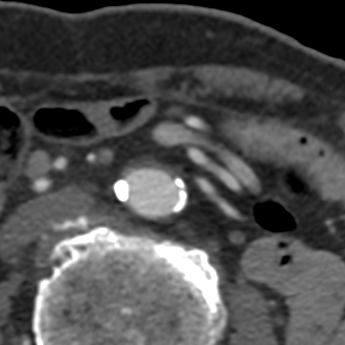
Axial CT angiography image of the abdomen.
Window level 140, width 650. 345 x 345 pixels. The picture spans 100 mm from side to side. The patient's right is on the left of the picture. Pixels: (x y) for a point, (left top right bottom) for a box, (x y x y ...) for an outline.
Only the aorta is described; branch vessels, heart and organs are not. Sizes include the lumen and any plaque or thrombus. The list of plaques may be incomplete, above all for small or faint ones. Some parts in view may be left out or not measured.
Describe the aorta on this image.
Abdominal aorta (115 171 183 213): no aneurysm, dissection or stenosis, short axis about 12 mm (oblique cut). Patent lumen: outline (136 171 160 171 171 178 176 190 171 211 140 213 128 201 128 176), near 260 HU. Wall calcification: (121 192), on the right side; (179 182), on the left side.